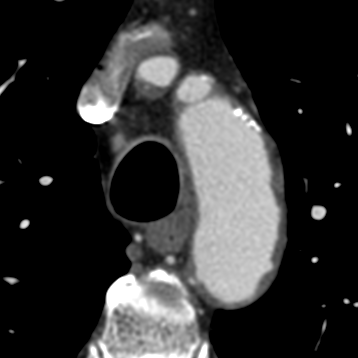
Axial CT angiogram image of the upper chest.
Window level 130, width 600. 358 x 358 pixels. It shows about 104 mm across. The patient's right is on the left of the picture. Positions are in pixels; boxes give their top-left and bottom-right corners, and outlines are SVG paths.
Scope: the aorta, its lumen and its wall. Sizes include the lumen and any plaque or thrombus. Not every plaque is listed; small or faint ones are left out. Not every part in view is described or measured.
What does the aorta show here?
Aortic arch x1=181 y1=75 x2=277 y2=302: no aneurysm, dissection or stenosis, cut lengthwise, about 22 mm wide. Wall calcification: (x=238, y=112).